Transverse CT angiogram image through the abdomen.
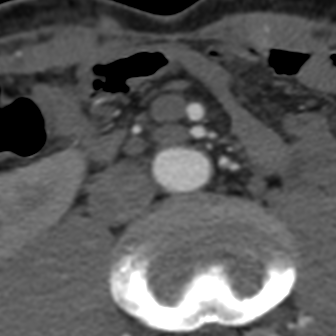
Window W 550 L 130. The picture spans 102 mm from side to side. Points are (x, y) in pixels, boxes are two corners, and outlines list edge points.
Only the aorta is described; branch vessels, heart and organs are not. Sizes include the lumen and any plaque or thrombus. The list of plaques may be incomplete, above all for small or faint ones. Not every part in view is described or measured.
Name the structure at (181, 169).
Patent lumen of the abdominal aorta.
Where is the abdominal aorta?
Outline (164, 151) (200, 153) (207, 160) (207, 176) (188, 190) (164, 185) (155, 174) (155, 160).
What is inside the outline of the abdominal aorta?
Patent lumen: near 240 HU.
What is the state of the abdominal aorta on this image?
Single lumen, without aneurysm or stenosis.
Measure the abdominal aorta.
About 12 mm wide, cut at a slant.